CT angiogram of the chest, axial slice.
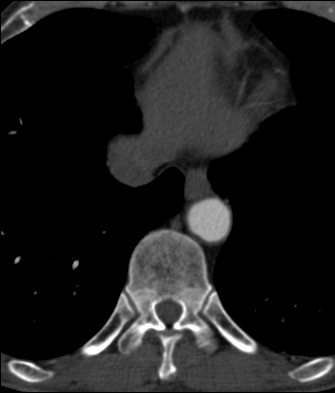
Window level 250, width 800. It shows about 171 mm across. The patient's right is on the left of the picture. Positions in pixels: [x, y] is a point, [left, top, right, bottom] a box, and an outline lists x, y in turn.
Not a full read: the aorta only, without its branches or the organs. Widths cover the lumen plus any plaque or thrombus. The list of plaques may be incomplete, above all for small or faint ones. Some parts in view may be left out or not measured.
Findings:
Descending thoracic aorta outline [206, 199, 219, 200, 228, 211, 227, 231, 218, 240, 203, 239, 190, 227, 190, 210]: not aneurysmal, dissected or narrowed, measuring 22 by 20 mm. Lumen: about 370 HU.
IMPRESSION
No aneurysm, dissection or stenosis here.